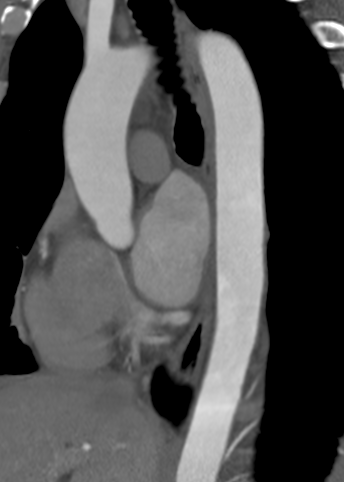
Oblique sagittal (candy-cane) CT angiogram reformat of the thoracic aorta.
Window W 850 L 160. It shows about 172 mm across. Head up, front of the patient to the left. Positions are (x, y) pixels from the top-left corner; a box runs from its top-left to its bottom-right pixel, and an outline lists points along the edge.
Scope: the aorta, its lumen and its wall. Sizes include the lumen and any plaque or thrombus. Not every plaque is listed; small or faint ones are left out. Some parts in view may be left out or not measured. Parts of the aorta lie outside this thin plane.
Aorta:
Ascending aorta outline (105, 48) (115, 51) (141, 49) (146, 55) (144, 74) (137, 86) (125, 124) (124, 160) (129, 181) (128, 220) (96, 220) (91, 215) (76, 188) (66, 150) (67, 114) (74, 92) (87, 65) (88, 51): not aneurysmal, dissected or narrowed, up to about 30 mm wide on this picture.
Aorta from the descending thoracic part to the diaphragm outline (207, 34) (221, 36) (236, 47) (246, 64) (257, 96) (260, 114) (263, 276) (256, 332) (214, 480) (177, 481) (178, 466) (208, 371) (218, 327) (217, 127) (214, 105) (199, 49) (199, 37): not aneurysmal, dissected or narrowed, up to about 23 mm wide on this picture.
Summary:
No aneurysm, dissection or stenosis here.